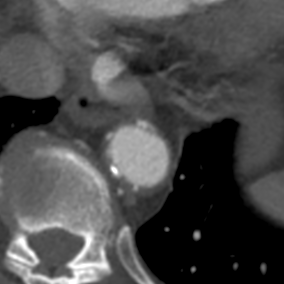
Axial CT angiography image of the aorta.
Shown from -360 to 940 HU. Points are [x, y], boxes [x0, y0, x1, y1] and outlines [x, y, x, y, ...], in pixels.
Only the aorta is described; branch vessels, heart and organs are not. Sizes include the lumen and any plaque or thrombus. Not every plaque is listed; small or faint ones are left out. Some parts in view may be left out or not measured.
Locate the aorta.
Outline [138, 117, 156, 127, 156, 134, 165, 147, 167, 163, 155, 182, 132, 189, 108, 175, 104, 166, 104, 147, 111, 128, 130, 126].
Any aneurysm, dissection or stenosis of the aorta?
No aneurysm, dissection or stenosis.
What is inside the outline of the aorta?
Lumen: outline [121, 128, 139, 128, 163, 143, 167, 156, 165, 170, 150, 185, 146, 182, 136, 185, 113, 160, 113, 138], about 510 HU. Non-calcified wall material: [125, 183], on the posterior side. Calcified plaque: [114, 170], on the right side.